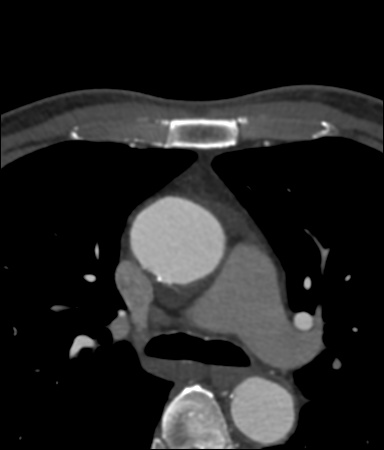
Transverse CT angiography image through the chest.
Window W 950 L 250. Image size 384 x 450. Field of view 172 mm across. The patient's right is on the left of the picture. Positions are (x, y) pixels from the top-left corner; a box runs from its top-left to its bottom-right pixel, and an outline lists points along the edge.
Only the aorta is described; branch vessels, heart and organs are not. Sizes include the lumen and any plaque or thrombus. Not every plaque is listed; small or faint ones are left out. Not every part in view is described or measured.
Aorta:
Ascending aorta outline (165, 197) (180, 198) (207, 210) (222, 229) (222, 256) (216, 266) (201, 278) (166, 285) (157, 282) (150, 272) (137, 268) (137, 259) (131, 248) (132, 225) (144, 209): mildly dilated, about 40 mm across. Wall calcification: (159, 278), along the posterior wall.
Descending aorta outline (248, 378) (263, 378) (278, 384) (291, 396) (293, 422) (278, 440) (261, 443) (250, 438) (234, 423) (231, 414) (231, 392): not aneurysmal, dissected or narrowed, about 29 mm across.
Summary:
Mild dilatation of the ascending aorta. Aortic wall calcification.